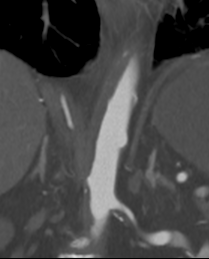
Coronal CT angiography reformat of the abdominal aorta.
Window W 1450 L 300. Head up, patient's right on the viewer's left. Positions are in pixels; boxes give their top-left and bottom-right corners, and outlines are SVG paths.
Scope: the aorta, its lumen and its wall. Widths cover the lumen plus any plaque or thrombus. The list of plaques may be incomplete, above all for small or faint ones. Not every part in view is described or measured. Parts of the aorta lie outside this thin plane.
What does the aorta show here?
[{"segment": "aorta from the descending thoracic part to the abdominal part", "location": "outline M117 59L134 63L137 92L129 102L126 140L114 170L116 207L107 213L102 236L95 240L89 238L82 219V190L100 99L111 75L118 74V63L124 62Z", "finding": "non-enhancing thickening of the wall that narrows the lumen", "lumen": "outline M129 65L134 73V82L126 120V140L117 152L114 170L113 194L117 202L115 208L107 211L96 233L92 230L94 215L90 208L91 193L87 179L96 158V141L108 103Z, near 610 HU", "wall thickening": "outline M86 185L89 187V208L93 215V226L90 230L96 235L99 233L102 235L97 240L90 237L89 229L84 225L85 221L82 219L84 195L87 192Z; outline M125 59H130L131 63L126 67L114 94L107 103L95 141V158L92 168L88 171L87 159L91 152L93 123L100 112V99L105 95V87L111 76L118 74V64L123 63Z"}]